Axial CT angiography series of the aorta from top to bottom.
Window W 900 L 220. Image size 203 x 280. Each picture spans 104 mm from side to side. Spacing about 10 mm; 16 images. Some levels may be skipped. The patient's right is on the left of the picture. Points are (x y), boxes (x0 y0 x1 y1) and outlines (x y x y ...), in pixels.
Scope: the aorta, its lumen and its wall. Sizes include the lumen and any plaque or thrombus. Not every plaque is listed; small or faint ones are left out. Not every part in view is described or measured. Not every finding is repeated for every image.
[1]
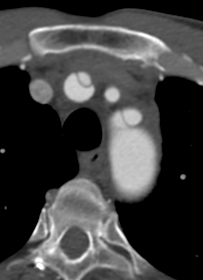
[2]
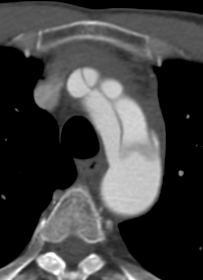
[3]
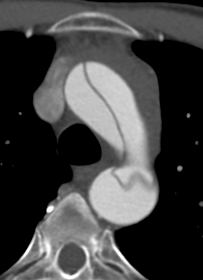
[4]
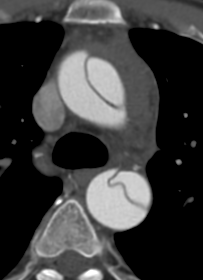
Image 4. Ascending aorta (59 44 146 126): dissection, about 40 mm wide, cut at a slant. True lumen: (104 77). False lumen: (78 91), on the right posterior side, about 450 HU. Non-calcified plaque or thrombus: (133 85), along the left wall. Descending thoracic aorta (86 169 149 228): dissection, about 32 mm across. True lumen: (136 187), along the left anterior wall. False lumen: (110 207), along the right posterior wall, about 490 HU.
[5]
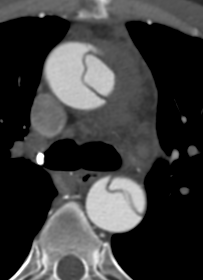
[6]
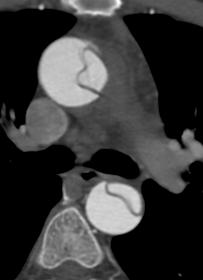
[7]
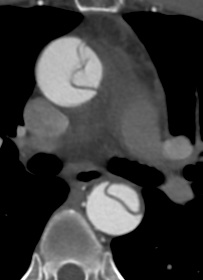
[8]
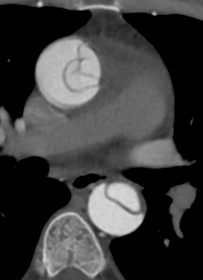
Image 7. Ascending aorta (38 38 123 121): dissection, with two lumens, measuring 48 by 40 mm. True lumen: (89 75), on the left anterior side. False lumen: (56 68), on the right side, about 430 HU. Non-calcified plaque or thrombus: (108 95), on the left posterior side. Descending thoracic aorta (86 183 142 233): dissected, with a true and a false lumen, diameter about 28 mm. True lumen: (126 195), on the left anterior side. False lumen: (107 215), along the right posterior wall, near 500 HU.
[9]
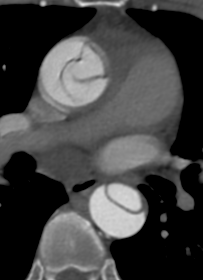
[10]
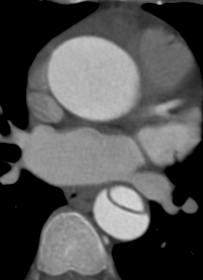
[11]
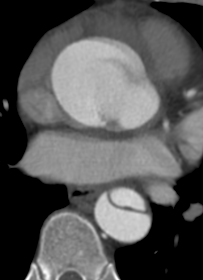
Image 9. Ascending aorta (40 38 105 105): dissection, diameter about 34 mm. True lumen: (88 67), on the left side. False lumen: (59 58), along the right anterior wall, near 400 HU. Descending thoracic aorta (89 183 146 236): dissected, with a true and a false lumen, about 28 mm across. True lumen: (126 196), along the left anterior wall. False lumen: (113 219), on the right posterior side, near 490 HU. Non-calcified plaque or thrombus: (143 208), on the left side.
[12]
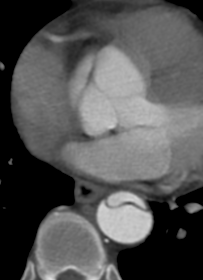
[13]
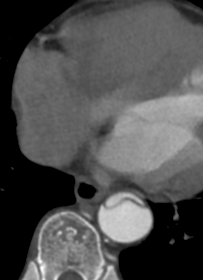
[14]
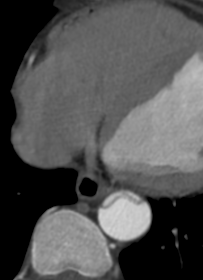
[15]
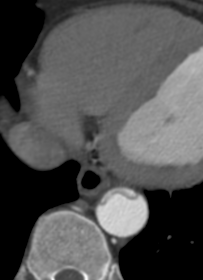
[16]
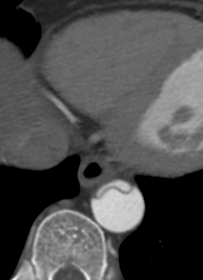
Image 15. Aorta (97 188 147 236): dissection, with two lumens, diameter about 25 mm. True lumen: (124 191), on the anterior side. False lumen: (122 216), about 490 HU.
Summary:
Dissection of the ascending aorta, aortic arch and descending thoracic aorta, seen from images 1 to 16, widest on image 5 (short axis about 41 mm). The ascending aorta is involved: Stanford type A.